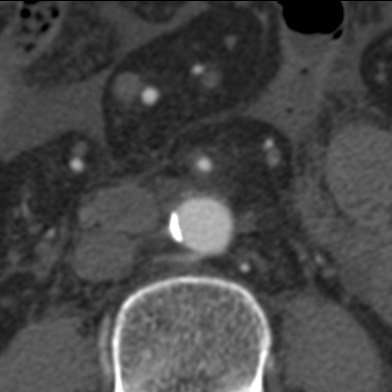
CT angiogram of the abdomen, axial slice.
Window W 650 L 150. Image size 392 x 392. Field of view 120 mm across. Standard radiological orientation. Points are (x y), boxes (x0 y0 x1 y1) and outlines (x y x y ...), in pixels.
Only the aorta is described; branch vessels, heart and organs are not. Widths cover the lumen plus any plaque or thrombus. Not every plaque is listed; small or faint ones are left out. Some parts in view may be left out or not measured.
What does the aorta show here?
Abdominal aorta (168 195 232 253): no aneurysm, dissection or stenosis, 20 x 18 mm. Wall calcification: (174 227), along the right wall.